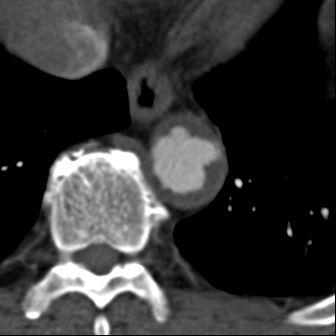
Transverse CT angiography image through the chest.
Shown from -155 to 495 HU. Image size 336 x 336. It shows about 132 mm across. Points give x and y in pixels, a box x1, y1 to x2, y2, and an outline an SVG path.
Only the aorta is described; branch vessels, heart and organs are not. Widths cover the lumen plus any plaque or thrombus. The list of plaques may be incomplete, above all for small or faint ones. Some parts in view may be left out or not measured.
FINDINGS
Descending thoracic aorta outline M179 115L202 121L212 131L222 153L219 189L207 203L199 207L175 205L156 184L150 152L151 138L165 121Z: no aneurysm, dissection or stenosis, about 28 mm wide, cut at a slant. Contrast-filled lumen: outline M174 127H182L190 138L203 139L215 148V159L202 165L203 179L198 188L174 191L169 186H163L160 177L155 174L153 148Z. Non-calcified plaque or thrombus: outline M179 115L202 121L212 131L217 146L203 138L190 137L182 126H174L151 148L155 131L165 121Z, along the anterior wall; outline M213 160L222 163L220 186L217 193L199 207L175 205L156 184L159 178L163 187H169L174 192L198 189L203 184V165Z, along the posterior wall.
IMPRESSION
No aneurysm, dissection or stenosis here. Non-calcified plaque or thrombus.